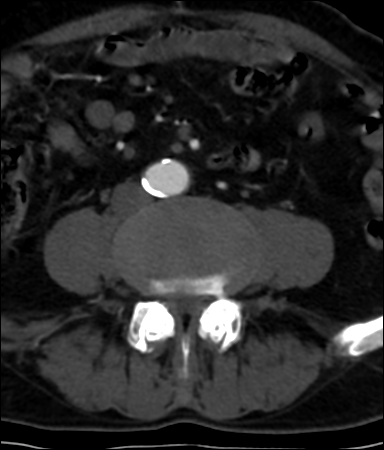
Transverse CT angiography image through the abdomen.
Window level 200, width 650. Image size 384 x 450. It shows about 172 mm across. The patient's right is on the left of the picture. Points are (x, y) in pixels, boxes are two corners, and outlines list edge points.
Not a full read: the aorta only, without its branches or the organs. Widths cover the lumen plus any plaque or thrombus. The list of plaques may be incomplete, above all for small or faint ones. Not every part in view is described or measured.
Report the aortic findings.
Abdominal aorta (143, 158)-(188, 197): no aneurysm, dissection or stenosis, 21 x 17 mm. Patent lumen: outline (174, 161) (186, 168) (186, 187) (175, 195) (153, 188) (144, 173) (156, 162) (161, 162) (162, 165). Calcified plaque: (145, 184), along the right posterior wall; (165, 161), on the anterior side.